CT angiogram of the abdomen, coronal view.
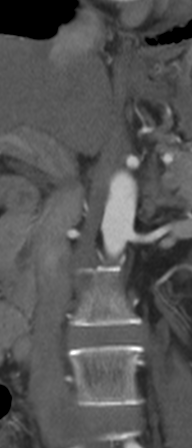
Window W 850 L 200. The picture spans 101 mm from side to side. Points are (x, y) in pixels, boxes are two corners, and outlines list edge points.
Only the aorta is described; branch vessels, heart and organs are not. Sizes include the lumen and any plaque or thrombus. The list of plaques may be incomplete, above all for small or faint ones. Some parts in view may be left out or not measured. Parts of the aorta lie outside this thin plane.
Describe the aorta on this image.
Abdominal aorta outline (119, 171) (128, 173) (135, 183) (135, 212) (132, 219) (135, 238) (128, 239) (118, 253) (108, 253) (101, 224) (110, 194) (110, 181): normal, up to about 16 mm wide on this picture.